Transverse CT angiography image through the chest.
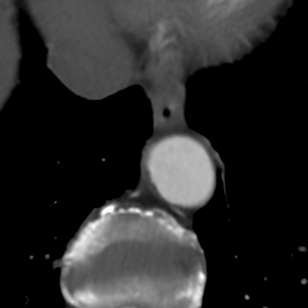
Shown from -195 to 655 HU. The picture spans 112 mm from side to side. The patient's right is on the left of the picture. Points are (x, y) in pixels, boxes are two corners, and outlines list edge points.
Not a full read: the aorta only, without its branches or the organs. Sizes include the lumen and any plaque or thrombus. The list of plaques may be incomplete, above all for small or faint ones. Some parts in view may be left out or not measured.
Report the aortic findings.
Descending aorta outline (169, 138) (193, 140) (208, 157) (212, 186) (197, 203) (184, 205) (168, 200) (152, 177) (148, 167) (150, 152): single lumen, without aneurysm or stenosis, short axis about 22 mm (oblique cut). Contrast-filled lumen: about 400 HU.